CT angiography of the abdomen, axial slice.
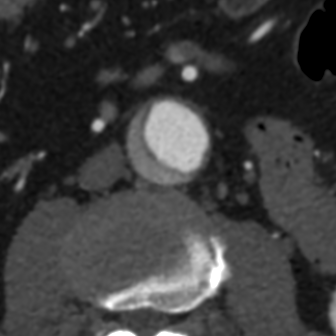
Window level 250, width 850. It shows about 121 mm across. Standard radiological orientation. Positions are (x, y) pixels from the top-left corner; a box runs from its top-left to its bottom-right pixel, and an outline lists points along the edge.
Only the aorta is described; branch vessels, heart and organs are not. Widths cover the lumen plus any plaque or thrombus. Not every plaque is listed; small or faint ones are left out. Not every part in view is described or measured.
Findings:
Abdominal aorta (130, 100)-(209, 182): dissection, about 29 mm across. True lumen: outline (162, 100) (173, 100) (190, 109) (199, 117) (209, 136) (201, 163) (187, 176) (180, 173) (177, 178) (171, 177) (150, 165) (156, 158) (147, 147) (142, 131) (150, 108), near 450 HU. False lumen: (133, 145), on the right side; outline (138, 151) (154, 170) (171, 180) (156, 182) (145, 177) (135, 167) (133, 156), on the right posterior side.
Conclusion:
Dissection of the abdominal aorta.